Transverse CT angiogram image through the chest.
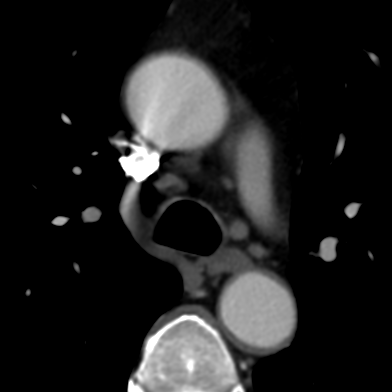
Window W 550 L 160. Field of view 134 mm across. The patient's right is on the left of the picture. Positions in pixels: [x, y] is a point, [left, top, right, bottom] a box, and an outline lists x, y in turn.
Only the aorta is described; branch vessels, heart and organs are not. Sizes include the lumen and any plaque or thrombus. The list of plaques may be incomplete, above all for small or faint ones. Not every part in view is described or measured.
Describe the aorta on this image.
Ascending aorta [128, 55, 225, 149]: not aneurysmal, dissected or narrowed, about 34 mm across.
Descending thoracic aorta [220, 271, 293, 352]: not aneurysmal, dissected or narrowed, measuring 28 by 24 mm.